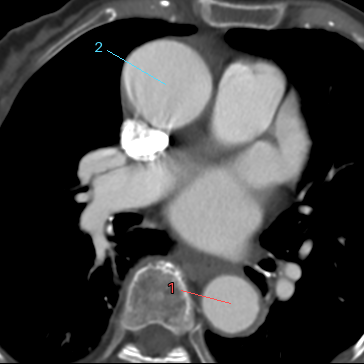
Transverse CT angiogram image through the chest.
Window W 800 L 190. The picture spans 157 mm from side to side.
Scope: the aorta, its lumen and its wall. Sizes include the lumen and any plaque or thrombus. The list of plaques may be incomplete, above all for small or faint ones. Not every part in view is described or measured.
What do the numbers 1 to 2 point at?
1. Patent lumen of the descending thoracic aorta.
2. Patent lumen of the proximal ascending aorta.
Borderline calibre of the proximal ascending aorta. Atherosclerosis, with non-calcified plaque or thrombus.